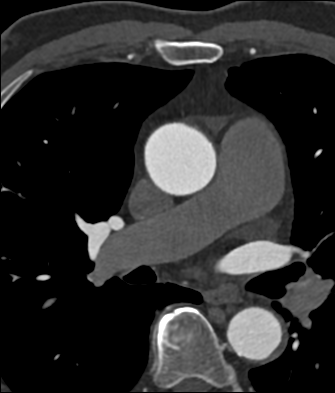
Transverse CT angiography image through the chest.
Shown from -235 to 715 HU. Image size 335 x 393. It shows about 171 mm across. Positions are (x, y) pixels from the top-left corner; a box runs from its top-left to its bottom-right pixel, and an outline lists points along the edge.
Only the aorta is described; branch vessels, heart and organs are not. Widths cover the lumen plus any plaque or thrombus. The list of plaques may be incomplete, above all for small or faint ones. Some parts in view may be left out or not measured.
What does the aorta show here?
Proximal ascending aorta (145, 123)-(215, 194): borderline calibre; not dissected or narrowed, measuring 38 by 36 mm. Lumen: near 520 HU.
Descending thoracic aorta (228, 308)-(281, 358): not aneurysmal, dissected or narrowed, measuring 27 by 26 mm.